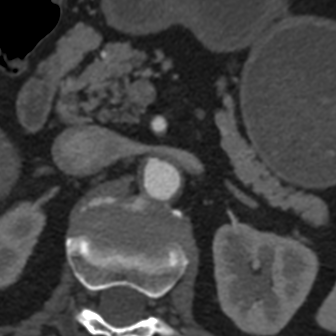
Axial CT angiogram image of the abdomen.
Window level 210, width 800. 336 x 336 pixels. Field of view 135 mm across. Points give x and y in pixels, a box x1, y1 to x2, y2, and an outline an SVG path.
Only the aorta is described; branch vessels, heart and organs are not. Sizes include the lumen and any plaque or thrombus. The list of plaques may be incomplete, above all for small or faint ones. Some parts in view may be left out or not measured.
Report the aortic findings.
Abdominal aorta: x1=136 y1=156 x2=180 y2=200
- finding: single lumen, without aneurysm or stenosis
- size: diameter about 18 mm
- contrast-filled lumen: (x=161, y=180), near 330 HU
- non-calcified wall material: outline M143 161L146 163L141 185L145 193L142 195L136 183V174Z, on the right side